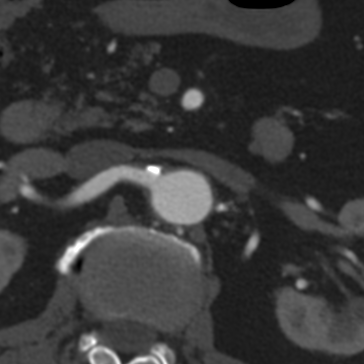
Axial CT angiography image of the abdomen.
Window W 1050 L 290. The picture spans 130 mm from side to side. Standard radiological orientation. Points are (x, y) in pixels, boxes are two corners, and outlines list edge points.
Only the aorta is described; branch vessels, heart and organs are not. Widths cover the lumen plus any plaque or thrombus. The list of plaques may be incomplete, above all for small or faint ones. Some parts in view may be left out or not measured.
Aorta:
Abdominal aorta (144, 164)-(210, 223): not aneurysmal, dissected or narrowed, about 19 mm wide, cut at a slant. Wall calcification: (153, 169), on the right anterior side.
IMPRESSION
No aneurysm, dissection or stenosis here. Atherosclerosis, with aortic wall calcification.